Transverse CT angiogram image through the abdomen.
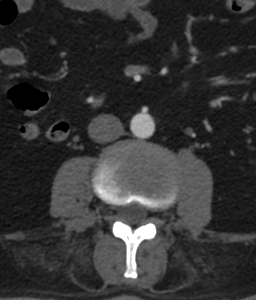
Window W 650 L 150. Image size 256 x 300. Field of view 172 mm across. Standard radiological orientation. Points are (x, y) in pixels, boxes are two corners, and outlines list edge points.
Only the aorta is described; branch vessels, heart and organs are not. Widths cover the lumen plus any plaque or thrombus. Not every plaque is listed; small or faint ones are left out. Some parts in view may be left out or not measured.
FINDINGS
Abdominal aorta outline (138, 114) (147, 115) (153, 123) (153, 130) (145, 137) (137, 136) (131, 129) (132, 120): unremarkable, 16 x 15 mm.
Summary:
Normal aorta here.